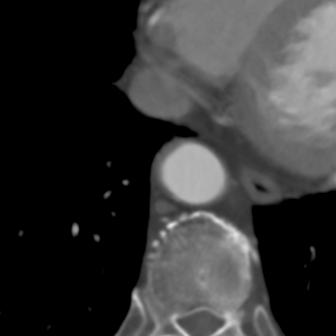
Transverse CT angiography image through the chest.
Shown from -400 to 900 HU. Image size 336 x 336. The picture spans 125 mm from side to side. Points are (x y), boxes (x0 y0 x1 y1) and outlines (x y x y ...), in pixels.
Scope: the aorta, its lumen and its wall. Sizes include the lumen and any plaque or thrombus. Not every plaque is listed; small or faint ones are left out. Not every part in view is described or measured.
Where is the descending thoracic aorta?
(161 143 225 203).
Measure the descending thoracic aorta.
25 x 22 mm.
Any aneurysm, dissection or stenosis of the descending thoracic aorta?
Not aneurysmal, dissected or narrowed.
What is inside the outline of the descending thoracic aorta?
Lumen: about 500 HU.